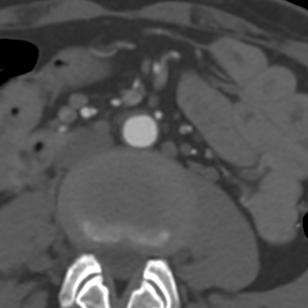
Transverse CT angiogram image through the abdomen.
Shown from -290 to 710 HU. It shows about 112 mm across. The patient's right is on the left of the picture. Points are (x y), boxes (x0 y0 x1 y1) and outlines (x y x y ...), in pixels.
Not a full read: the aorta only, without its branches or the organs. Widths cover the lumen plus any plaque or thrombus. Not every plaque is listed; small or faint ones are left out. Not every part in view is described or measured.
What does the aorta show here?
Abdominal aorta: (125 116 155 146)
- finding: not aneurysmal, dissected or narrowed
- size: about 12 mm across
- lumen: about 390 HU